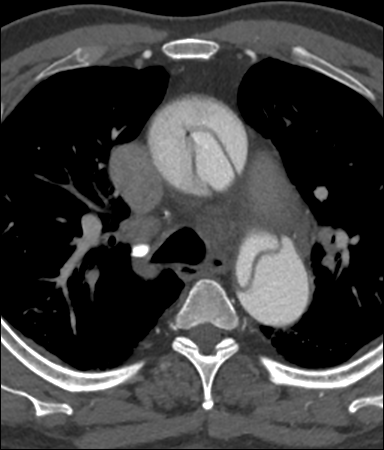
Axial CT angiography image of the chest.
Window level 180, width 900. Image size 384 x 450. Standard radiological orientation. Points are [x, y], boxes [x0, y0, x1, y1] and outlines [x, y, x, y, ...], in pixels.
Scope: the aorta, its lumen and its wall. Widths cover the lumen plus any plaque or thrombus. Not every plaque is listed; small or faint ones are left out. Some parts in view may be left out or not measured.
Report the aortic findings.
Ascending aorta: outline [192, 96, 198, 99, 212, 99, 227, 107, 240, 121, 246, 136, 245, 162, 240, 173, 233, 177, 226, 189, 205, 195, 184, 192, 169, 183, 153, 164, 149, 145, 150, 129, 158, 113, 167, 105]
- finding: dissected, with a true and a false lumen
- true lumen: outline [204, 132, 211, 134, 218, 141, 225, 162, 234, 174, 230, 184, 221, 191, 203, 182, 195, 164, 195, 152, 191, 152, 189, 149, 191, 141, 194, 138, 196, 140, 198, 138, 196, 136], on the left posterior side
- false lumen: [171, 145], around most of the circumference, about 330 HU
Descending aorta: outline [254, 228, 275, 236, 288, 237, 299, 255, 305, 272, 311, 279, 308, 284, 306, 304, 302, 312, 290, 323, 275, 326, 257, 320, 245, 310, 237, 296, 239, 283, 236, 275, 236, 247, 237, 243, 240, 243]
- finding: dissection, with two lumens
- true lumen: [258, 242], along the right anterior wall
- false lumen: outline [283, 236, 290, 239, 305, 269, 308, 279, 308, 297, 302, 312, 293, 321, 275, 326, 265, 324, 250, 314, 240, 303, 237, 292, 248, 288, 257, 271, 260, 258, 271, 251, 274, 253, 279, 251, 274, 247], on the left posterior side, about 370 HU
Stanford type A dissection, since it involves the ascending aorta.